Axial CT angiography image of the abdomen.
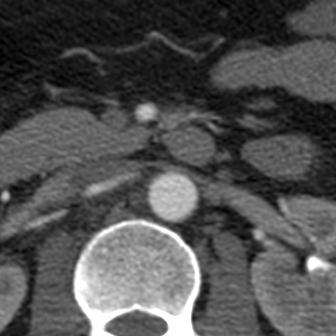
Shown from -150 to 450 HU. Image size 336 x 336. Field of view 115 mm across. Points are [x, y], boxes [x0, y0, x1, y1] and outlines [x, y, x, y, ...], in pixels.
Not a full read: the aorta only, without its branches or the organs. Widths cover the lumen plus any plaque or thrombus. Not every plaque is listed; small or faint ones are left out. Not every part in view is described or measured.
Aorta:
Abdominal aorta [148, 174, 196, 220]: single lumen, without aneurysm or stenosis, about 16 mm across. Lumen: near 280 HU.
IMPRESSION
No aneurysm, dissection or stenosis here.